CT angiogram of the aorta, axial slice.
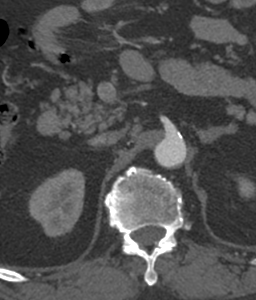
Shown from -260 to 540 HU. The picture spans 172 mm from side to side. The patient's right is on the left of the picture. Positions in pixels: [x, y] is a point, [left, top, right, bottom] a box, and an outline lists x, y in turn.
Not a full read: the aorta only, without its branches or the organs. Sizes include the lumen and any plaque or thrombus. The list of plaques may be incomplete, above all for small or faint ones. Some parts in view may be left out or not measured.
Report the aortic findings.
Aorta: [156, 131, 185, 165]
- finding: no aneurysm, dissection or stenosis
- size: short axis about 19 mm (oblique cut)
- calcified plaque: [180, 136], along the left anterior wall